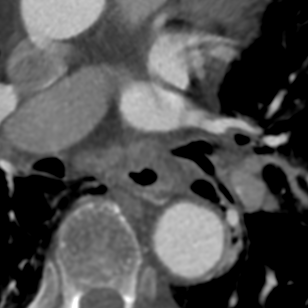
Transverse CT angiography image through the chest.
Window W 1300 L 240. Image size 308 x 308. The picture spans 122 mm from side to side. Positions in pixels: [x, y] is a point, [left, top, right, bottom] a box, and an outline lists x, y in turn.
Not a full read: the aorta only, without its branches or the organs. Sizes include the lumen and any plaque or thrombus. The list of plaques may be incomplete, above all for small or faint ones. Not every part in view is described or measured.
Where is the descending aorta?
[157, 204, 222, 274].
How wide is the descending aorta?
About 27 mm across.
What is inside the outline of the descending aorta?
Contrast-filled lumen: near 530 HU.
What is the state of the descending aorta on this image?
No aneurysm, dissection or stenosis.